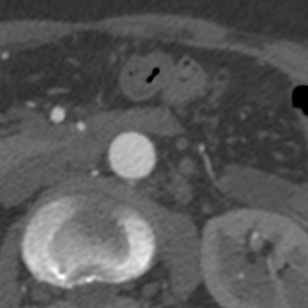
CT angiography of the abdomen, axial slice.
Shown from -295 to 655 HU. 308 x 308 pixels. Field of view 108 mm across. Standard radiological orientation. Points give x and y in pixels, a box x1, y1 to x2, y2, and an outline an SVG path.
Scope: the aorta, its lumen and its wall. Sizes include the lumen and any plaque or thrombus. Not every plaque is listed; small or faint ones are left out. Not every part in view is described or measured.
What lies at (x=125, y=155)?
Lumen of the abdominal aorta.
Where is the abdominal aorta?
x1=110 y1=132 x2=155 y2=177.
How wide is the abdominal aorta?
Diameter about 16 mm.
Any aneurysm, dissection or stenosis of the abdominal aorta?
No aneurysm, dissection or stenosis.
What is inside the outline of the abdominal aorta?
Lumen: about 380 HU.